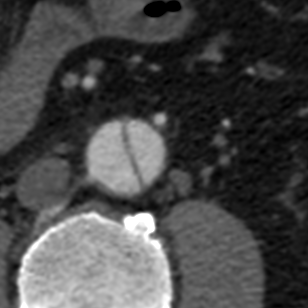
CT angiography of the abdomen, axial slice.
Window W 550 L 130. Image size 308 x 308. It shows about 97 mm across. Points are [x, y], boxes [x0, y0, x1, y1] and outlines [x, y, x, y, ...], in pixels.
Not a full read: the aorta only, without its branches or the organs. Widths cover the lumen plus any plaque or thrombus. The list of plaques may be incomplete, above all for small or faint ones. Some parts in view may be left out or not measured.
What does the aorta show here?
[{"segment": "abdominal aorta", "location": "outline [130, 121, 145, 123, 160, 136, 162, 166, 136, 192, 115, 192, 89, 175, 87, 151, 91, 138, 106, 123]", "finding": "dissected, with a true and a false lumen", "size": "25 x 23 mm", "true lumen": "outline [130, 121, 149, 125, 162, 140, 162, 166, 148, 182, 142, 179, 128, 144, 125, 124], along the left wall, about 220 HU", "false lumen": "[108, 159], on the right side, near 220 HU"}]